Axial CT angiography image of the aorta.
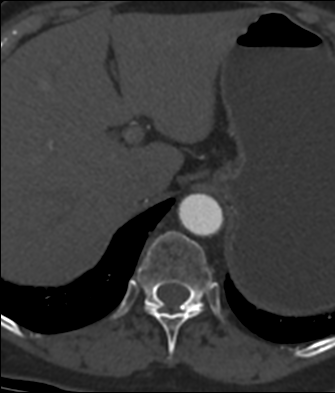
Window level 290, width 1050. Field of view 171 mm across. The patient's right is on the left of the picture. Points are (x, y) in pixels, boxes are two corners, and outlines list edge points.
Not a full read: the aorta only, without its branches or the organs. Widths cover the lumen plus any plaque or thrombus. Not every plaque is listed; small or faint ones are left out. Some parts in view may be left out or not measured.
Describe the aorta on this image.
Aorta: (179, 194)-(222, 235)
- finding: single lumen, without aneurysm or stenosis
- size: 24 x 20 mm